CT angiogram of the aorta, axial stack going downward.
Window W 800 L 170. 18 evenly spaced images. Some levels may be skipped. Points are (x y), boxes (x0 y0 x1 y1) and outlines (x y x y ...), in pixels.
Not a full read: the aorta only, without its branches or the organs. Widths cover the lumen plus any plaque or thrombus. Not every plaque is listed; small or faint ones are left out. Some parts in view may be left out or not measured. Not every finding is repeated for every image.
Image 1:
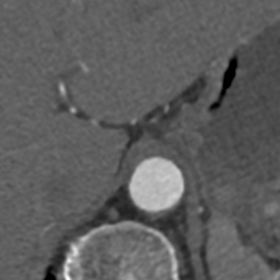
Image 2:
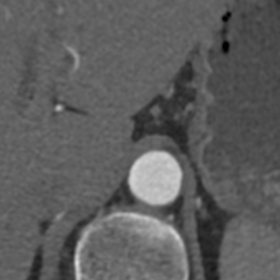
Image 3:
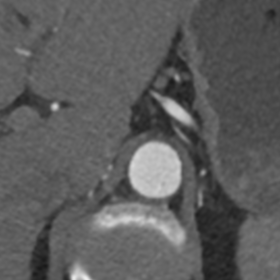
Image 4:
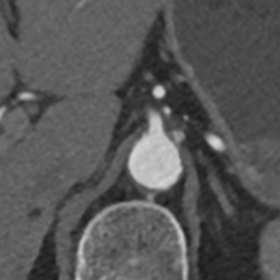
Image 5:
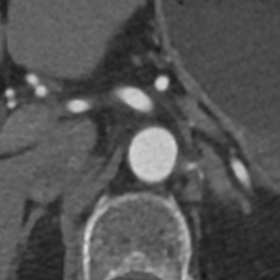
Image 4. Aorta (130 125 178 187): single lumen, without aneurysm or stenosis.
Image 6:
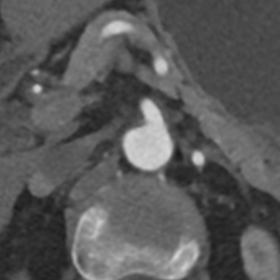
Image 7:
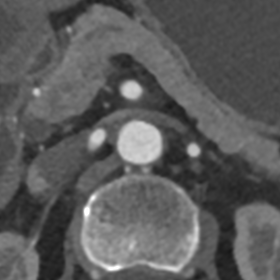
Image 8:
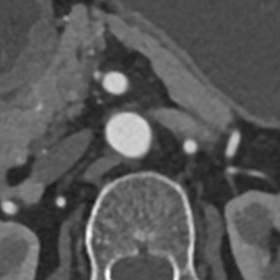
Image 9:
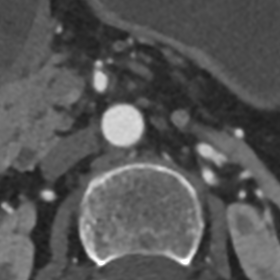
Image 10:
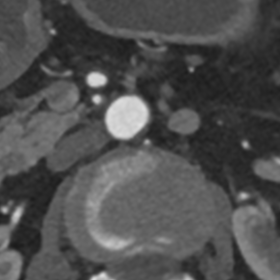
Image 8. Abdominal aorta (107 113 149 156): no aneurysm, dissection or stenosis.
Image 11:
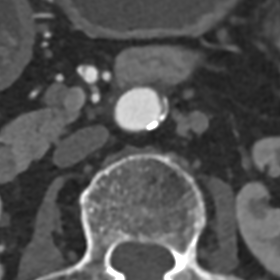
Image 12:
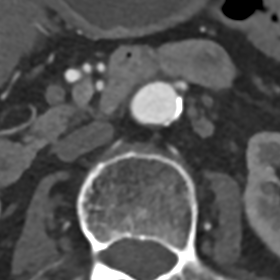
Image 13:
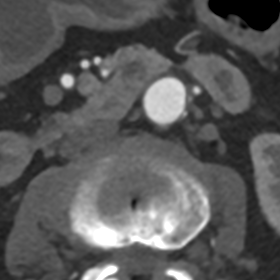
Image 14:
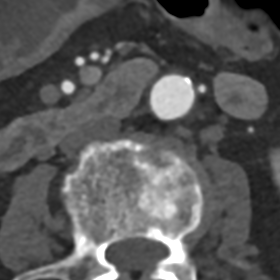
Image 11. Abdominal aorta (115 88 162 131): no aneurysm, dissection or stenosis. Calcified plaque: (152 125), along the left posterior wall.
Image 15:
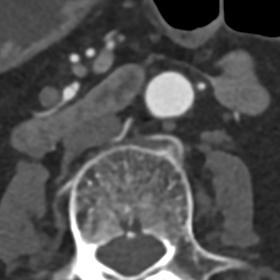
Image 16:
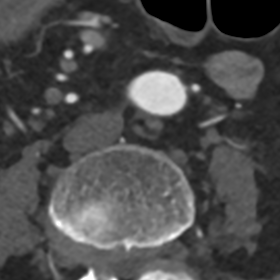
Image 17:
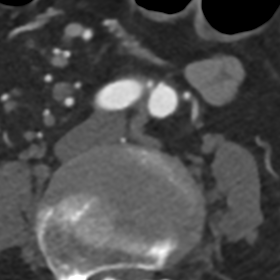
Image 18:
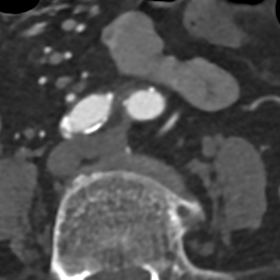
Image 17. Right iliac artery (96 80 143 108): single lumen, without aneurysm or stenosis. Left iliac artery (146 80 176 116): not aneurysmal, dissected or narrowed. Lumen: (162 102).
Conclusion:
No aneurysm, dissection or stenosis on these images. Atherosclerosis, with aortic wall calcification.